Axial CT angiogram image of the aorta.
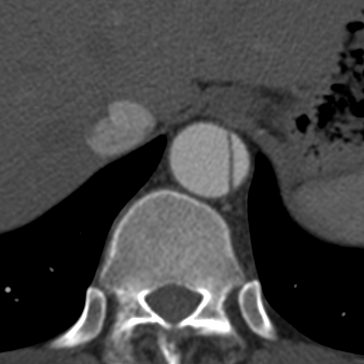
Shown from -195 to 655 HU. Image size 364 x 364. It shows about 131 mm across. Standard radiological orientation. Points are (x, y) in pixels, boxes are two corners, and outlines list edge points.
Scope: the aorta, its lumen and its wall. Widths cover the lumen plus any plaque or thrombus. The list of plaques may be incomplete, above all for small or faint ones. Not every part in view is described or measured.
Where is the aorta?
(172, 125)-(247, 195).
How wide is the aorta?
Measuring 28 by 25 mm.
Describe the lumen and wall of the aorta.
True lumen: outline (233, 136) (247, 153) (247, 170) (238, 183) (233, 181), along the left wall. False lumen: (200, 158), near 300 HU.
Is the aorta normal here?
Dissected, with a true and a false lumen.